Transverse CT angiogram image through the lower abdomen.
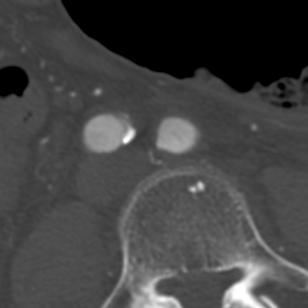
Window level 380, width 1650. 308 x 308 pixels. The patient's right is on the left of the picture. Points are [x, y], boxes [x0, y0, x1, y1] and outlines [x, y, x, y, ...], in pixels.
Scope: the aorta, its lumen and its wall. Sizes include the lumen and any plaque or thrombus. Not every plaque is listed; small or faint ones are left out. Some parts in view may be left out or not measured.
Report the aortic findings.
[{"segment": "right iliac artery", "location": "[85, 113, 132, 152]", "finding": "no aneurysm, dissection or stenosis", "wall calcification": "[126, 139], along the left wall"},
{"segment": "left iliac artery", "location": "[156, 118, 197, 152]", "finding": "not aneurysmal, dissected or narrowed", "lumen": "about 530 HU"}]